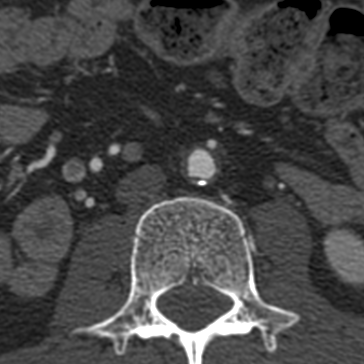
Transverse CT angiography image through the abdomen.
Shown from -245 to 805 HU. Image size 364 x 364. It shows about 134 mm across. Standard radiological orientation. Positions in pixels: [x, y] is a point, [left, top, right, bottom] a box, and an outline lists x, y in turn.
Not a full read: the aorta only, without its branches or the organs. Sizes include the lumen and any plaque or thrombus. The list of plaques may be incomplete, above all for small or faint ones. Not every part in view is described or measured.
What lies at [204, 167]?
Contrast-filled lumen of the abdominal aorta.
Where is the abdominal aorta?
[181, 146, 218, 185].
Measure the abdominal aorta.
About 14 mm across.
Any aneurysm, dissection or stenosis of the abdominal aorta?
Wall thickening from plaque or thrombus, without a tight stenosis.
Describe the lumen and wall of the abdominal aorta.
Contrast-filled lumen: outline [196, 150, 205, 151, 213, 159, 214, 171, 207, 179, 189, 174, 194, 168, 189, 166, 188, 159], taking 50% of the vessel's area. Non-calcified plaque or thrombus: [184, 162], on the right side. Wall calcification: [202, 182], along the posterior wall.